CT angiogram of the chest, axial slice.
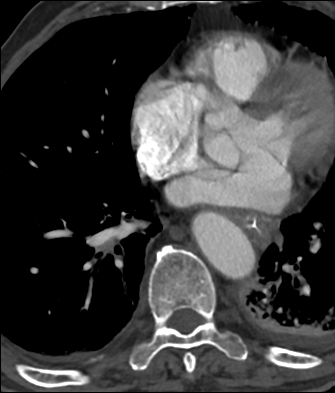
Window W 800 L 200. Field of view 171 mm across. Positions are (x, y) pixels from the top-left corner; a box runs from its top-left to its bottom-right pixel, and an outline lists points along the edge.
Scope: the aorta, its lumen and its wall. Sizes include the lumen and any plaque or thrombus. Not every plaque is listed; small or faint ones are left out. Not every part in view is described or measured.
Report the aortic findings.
[{"segment": "descending aorta", "location": "(194, 212)-(253, 277)", "finding": "single lumen, without aneurysm or stenosis", "size": "seen along its length, about 22 mm in width"}]